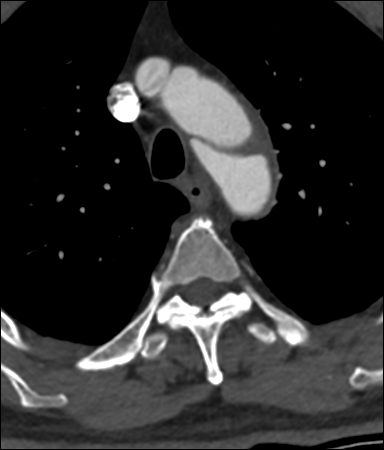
Transverse CT angiogram image through the upper chest.
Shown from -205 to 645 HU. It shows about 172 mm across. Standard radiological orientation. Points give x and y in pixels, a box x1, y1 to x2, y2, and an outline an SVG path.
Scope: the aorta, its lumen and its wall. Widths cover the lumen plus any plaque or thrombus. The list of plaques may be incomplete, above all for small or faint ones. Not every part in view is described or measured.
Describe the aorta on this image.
Aortic arch outline M150 57L193 68L223 86L243 108L251 123L246 150L263 155L270 174V194L257 213H235L200 163L188 134L156 98L131 88L140 64Z: partly dissected, cut lengthwise, about 28 mm wide. True lumen: (x=202, y=107). False lumen: (x=245, y=183), about 420 HU.